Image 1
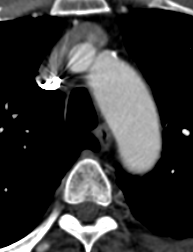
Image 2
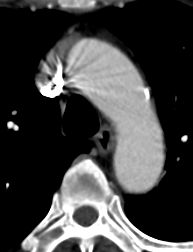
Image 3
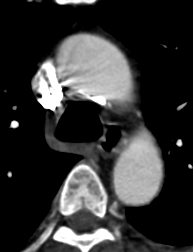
Consecutive axial CT angiography images running from head to feet.
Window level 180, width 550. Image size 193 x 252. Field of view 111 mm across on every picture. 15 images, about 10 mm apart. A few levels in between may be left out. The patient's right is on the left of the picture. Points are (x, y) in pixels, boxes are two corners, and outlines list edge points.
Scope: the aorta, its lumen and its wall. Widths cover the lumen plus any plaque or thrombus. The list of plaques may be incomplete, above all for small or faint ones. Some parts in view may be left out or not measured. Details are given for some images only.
Image 2. Aortic arch outline (81, 40) (96, 40) (116, 49) (126, 57) (136, 70) (141, 81) (148, 88) (149, 107) (155, 117) (162, 138) (163, 159) (155, 182) (147, 189) (129, 191) (118, 180) (115, 168) (116, 124) (80, 88) (69, 84) (70, 76) (66, 72) (67, 61) (72, 48): no aneurysm, dissection or stenosis, cut lengthwise, about 31 mm wide. Wall calcification: (146, 92).
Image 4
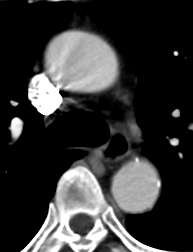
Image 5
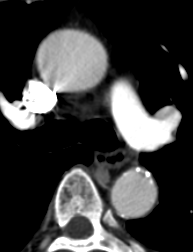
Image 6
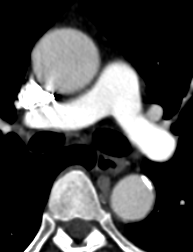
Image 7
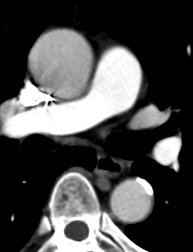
Image 4. Ascending aorta outline (68, 31) (79, 31) (95, 36) (111, 49) (116, 60) (116, 74) (110, 84) (100, 90) (93, 91) (72, 90) (71, 88) (63, 88) (54, 84) (48, 74) (48, 49) (55, 38): borderline in width, below aneurysm size; no dissection or stenosis, short axis about 35 mm (oblique cut). Descending thoracic aorta outline (135, 160) (147, 163) (160, 179) (160, 184) (156, 197) (149, 207) (143, 210) (130, 211) (123, 209) (114, 198) (113, 183) (115, 175) (124, 166): no aneurysm, dissection or stenosis, about 28 mm across. Wall calcification: (158, 184), along the left wall.
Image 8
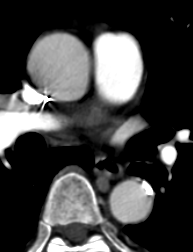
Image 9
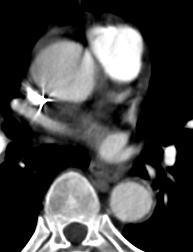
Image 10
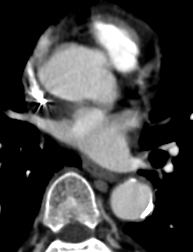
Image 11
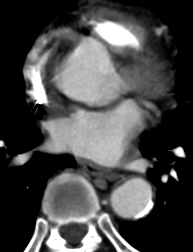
Image 10. Proximal ascending aorta outline (69, 47) (97, 50) (105, 55) (108, 69) (114, 77) (115, 97) (111, 102) (94, 101) (89, 98) (69, 100) (43, 90) (38, 71) (56, 52): no dissection or stenosis seen; the true width is hard to judge on this cut, short axis about 32 mm (oblique cut). Descending thoracic aorta outline (129, 176) (136, 176) (148, 181) (153, 189) (152, 209) (143, 218) (124, 218) (118, 216) (113, 209) (113, 191): single lumen, without aneurysm or stenosis, diameter about 25 mm. Patent lumen: (129, 199). Non-calcified wall material: (143, 181), on the left anterior side. Wall calcification: (132, 180), on the anterior side; (148, 209), along the left posterior wall.
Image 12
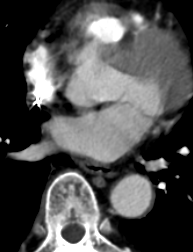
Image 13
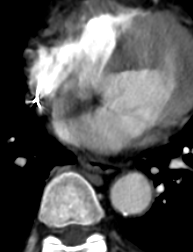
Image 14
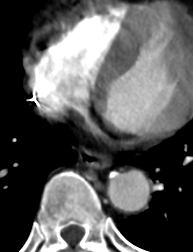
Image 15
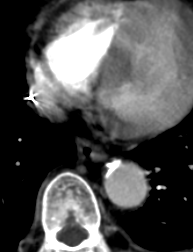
Image 12. Descending thoracic aorta outline (125, 175) (140, 176) (153, 190) (152, 205) (142, 214) (121, 214) (114, 207) (112, 201) (113, 187) (115, 182): not aneurysmal, dissected or narrowed, diameter about 24 mm.
Impression:
Borderline calibre of the ascending aorta, seen from images 3 to 9. No dissection or stenosis on these images. Calcified plaque and non-calcified plaque or thrombus.